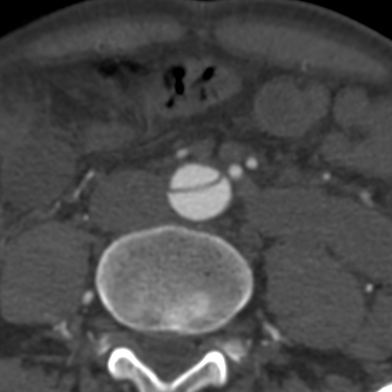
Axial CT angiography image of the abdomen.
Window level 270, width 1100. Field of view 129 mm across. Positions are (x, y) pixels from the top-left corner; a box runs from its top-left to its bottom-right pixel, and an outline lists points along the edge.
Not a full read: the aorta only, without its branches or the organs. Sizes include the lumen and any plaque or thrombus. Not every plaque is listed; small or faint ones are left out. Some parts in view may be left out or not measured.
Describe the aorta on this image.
Abdominal aorta (170, 164)-(229, 220): dissected, with a true and a false lumen, measuring 20 by 18 mm. True lumen: (191, 174), along the anterior wall. False lumen: outline (222, 178) (229, 183) (229, 200) (217, 214) (194, 220) (181, 216) (170, 205) (171, 192) (207, 180) (216, 184), along the posterior wall, about 500 HU.